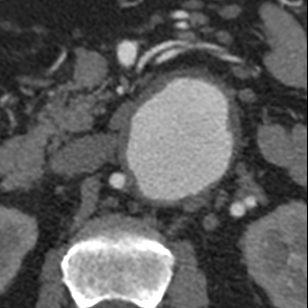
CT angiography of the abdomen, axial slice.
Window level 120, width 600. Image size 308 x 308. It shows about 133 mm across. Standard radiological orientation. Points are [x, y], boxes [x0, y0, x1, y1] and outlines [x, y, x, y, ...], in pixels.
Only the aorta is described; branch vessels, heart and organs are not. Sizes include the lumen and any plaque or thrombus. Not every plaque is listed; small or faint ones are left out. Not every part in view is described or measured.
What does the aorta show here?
Abdominal aorta [127, 78, 231, 198]: aneurysmal, short axis about 44 mm (oblique cut). Contrast-filled lumen: near 220 HU.